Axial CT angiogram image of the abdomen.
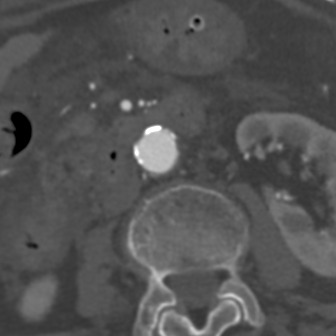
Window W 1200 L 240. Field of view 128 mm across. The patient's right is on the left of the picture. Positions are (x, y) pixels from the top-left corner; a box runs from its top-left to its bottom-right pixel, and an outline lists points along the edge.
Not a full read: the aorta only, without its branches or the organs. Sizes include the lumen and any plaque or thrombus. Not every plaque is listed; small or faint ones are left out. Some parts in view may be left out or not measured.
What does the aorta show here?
Abdominal aorta: (134, 125)-(178, 173)
- finding: no aneurysm, dissection or stenosis
- size: about 18 mm across
- contrast-filled lumen: outline (164, 132) (171, 137) (177, 156) (170, 169) (154, 173) (143, 166) (146, 162) (142, 158) (140, 144) (154, 133), about 520 HU
- calcified plaque: (156, 128), on the anterior side